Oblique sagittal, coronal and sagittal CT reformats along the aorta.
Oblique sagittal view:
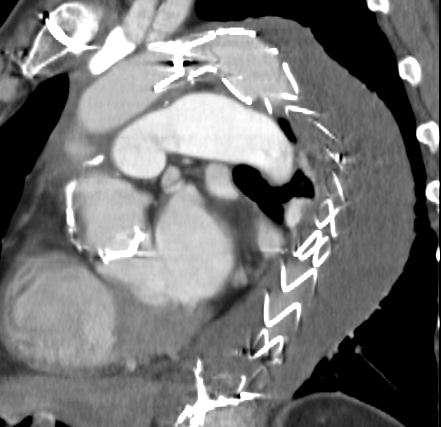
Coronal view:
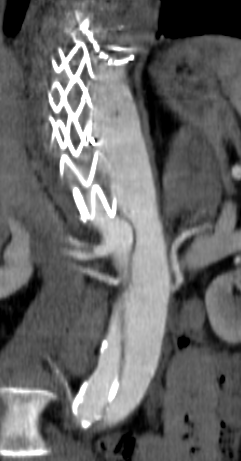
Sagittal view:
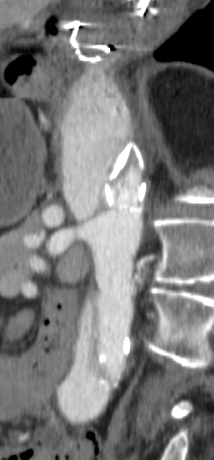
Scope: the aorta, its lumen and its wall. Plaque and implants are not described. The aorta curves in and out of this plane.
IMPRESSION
Contrast-enhanced, arterial phase. Diagnosis for the scan as a whole: aortic aneurysm.